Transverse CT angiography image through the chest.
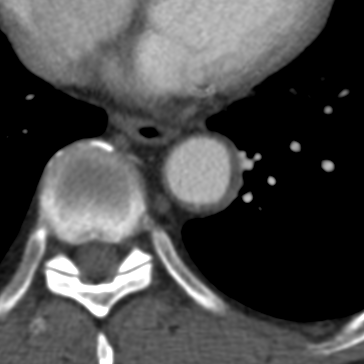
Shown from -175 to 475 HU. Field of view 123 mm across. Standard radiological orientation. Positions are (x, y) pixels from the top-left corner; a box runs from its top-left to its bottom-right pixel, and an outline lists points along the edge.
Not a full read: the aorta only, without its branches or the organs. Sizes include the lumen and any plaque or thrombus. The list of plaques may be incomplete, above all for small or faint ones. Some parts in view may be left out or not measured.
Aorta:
Descending aorta (163, 133)-(244, 212): no aneurysm, dissection or stenosis, 27 x 26 mm. Contrast-filled lumen: outline (203, 138) (213, 139) (226, 150) (228, 184) (216, 202) (195, 204) (179, 198) (171, 190) (167, 162) (180, 145) (190, 139), near 270 HU. Non-calcified wall material: outline (221, 139) (225, 139) (242, 160) (242, 184) (230, 202) (216, 210) (202, 212) (201, 204) (216, 203) (229, 184) (229, 154) (220, 143), on the left side, about 50 HU.
Impression:
No aneurysm, dissection or stenosis here. Non-calcified plaque or thrombus.